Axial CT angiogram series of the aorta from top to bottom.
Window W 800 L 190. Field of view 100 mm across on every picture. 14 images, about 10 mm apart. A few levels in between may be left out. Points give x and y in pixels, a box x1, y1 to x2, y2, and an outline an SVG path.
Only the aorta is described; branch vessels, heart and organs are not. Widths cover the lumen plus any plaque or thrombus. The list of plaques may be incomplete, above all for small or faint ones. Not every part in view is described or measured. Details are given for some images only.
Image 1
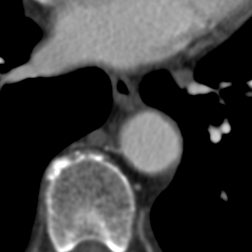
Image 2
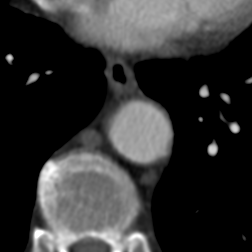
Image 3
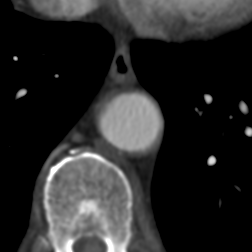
Image 3. Descending aorta x1=99 y1=93 x2=160 y2=153: not aneurysmal, dissected or narrowed, measuring 27 by 23 mm. Non-calcified plaque or thrombus: (x=110, y=98), on the right anterior side.
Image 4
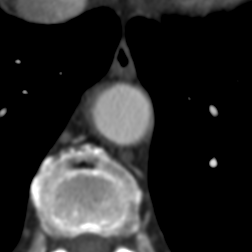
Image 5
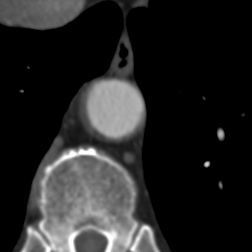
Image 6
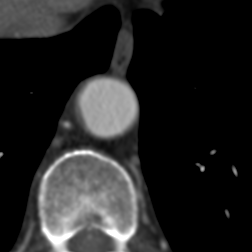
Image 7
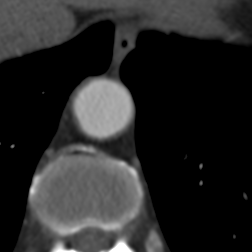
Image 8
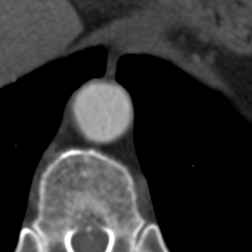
Image 5. Descending aorta x1=80 y1=80 x2=144 y2=138: single lumen, without aneurysm or stenosis, diameter about 25 mm. Non-calcified plaque or thrombus: (x=83, y=103), along the right wall.
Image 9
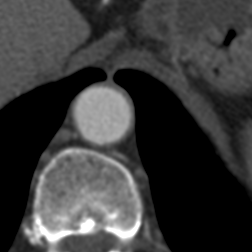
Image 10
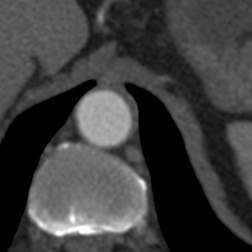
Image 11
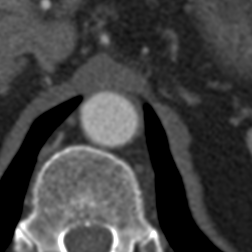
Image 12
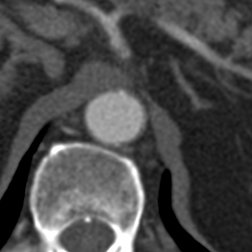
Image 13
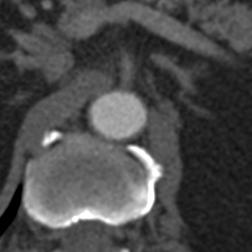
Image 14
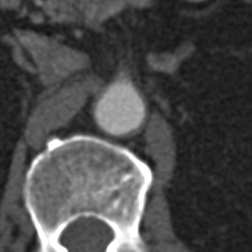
Image 14. Aorta x1=96 y1=83 x2=144 y2=134: no aneurysm, dissection or stenosis, diameter about 20 mm.
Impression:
No aneurysm, dissection or stenosis on these images. Atherosclerosis, with non-calcified plaque or thrombus.